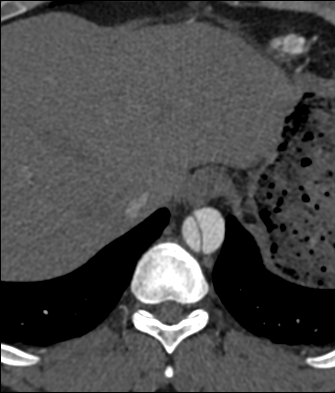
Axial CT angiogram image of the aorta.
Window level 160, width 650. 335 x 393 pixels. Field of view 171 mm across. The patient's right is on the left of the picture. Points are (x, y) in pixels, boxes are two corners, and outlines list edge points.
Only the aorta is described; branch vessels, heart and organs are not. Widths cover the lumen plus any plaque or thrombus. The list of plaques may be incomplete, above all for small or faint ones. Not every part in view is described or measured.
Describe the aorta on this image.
Aorta: (183, 208)-(223, 252)
- finding: dissection
- size: measuring 23 by 21 mm
- true lumen: (191, 232), on the right side
- false lumen: (212, 227), along the left wall, near 290 HU